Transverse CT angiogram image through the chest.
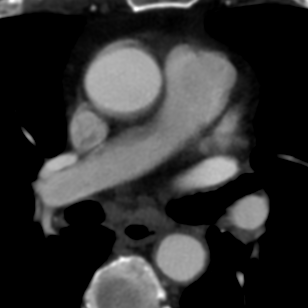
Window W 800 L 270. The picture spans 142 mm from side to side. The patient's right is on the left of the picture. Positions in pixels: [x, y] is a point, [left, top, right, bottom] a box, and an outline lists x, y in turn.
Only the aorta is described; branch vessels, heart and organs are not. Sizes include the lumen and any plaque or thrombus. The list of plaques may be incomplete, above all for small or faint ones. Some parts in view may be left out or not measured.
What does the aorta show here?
Ascending aorta: outline [116, 42, 126, 42, 131, 47, 148, 54, 156, 63, 161, 76, 161, 84, 153, 101, 129, 113, 108, 113, 100, 110, 94, 105, 85, 87, 85, 75, 91, 63, 104, 48]
- finding: single lumen, without aneurysm or stenosis
- size: diameter about 34 mm
- lumen: near 410 HU
Descending thoracic aorta: outline [173, 234, 192, 237, 204, 251, 204, 263, 201, 269, 187, 280, 174, 280, 165, 274, 157, 263, 157, 253, 162, 241]
- finding: not aneurysmal, dissected or narrowed
- size: about 22 mm across
- lumen: about 370 HU